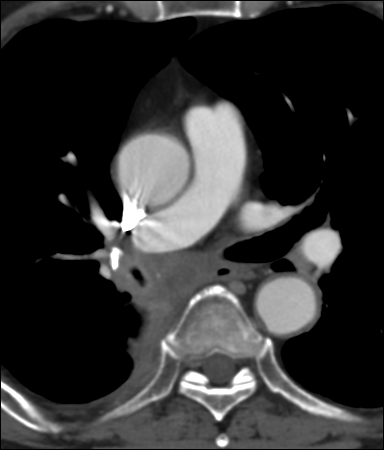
Transverse CT angiogram image through the chest.
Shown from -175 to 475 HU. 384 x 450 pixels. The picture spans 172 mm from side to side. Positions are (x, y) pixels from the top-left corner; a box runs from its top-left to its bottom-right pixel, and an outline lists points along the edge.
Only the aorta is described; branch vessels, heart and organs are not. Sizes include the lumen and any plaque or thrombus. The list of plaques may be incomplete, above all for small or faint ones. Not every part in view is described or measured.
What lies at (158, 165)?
Lumen of the ascending aorta.
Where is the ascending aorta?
Outline (143, 135) (173, 138) (188, 156) (185, 182) (170, 200) (160, 204) (138, 203) (132, 200) (120, 185) (120, 153) (132, 140).
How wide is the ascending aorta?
Diameter about 32 mm.
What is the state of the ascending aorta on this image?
Single lumen, without aneurysm or stenosis.
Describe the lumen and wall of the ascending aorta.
Lumen: about 280 HU.
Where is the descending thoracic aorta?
Outline (279, 272) (302, 273) (315, 285) (320, 294) (318, 317) (307, 330) (297, 335) (274, 333) (258, 317) (258, 290) (270, 276).
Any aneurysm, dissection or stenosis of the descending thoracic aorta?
Not aneurysmal, dissected or narrowed.
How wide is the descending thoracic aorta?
Measuring 29 by 29 mm.
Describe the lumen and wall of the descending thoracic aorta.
Lumen: (286, 304), near 270 HU.